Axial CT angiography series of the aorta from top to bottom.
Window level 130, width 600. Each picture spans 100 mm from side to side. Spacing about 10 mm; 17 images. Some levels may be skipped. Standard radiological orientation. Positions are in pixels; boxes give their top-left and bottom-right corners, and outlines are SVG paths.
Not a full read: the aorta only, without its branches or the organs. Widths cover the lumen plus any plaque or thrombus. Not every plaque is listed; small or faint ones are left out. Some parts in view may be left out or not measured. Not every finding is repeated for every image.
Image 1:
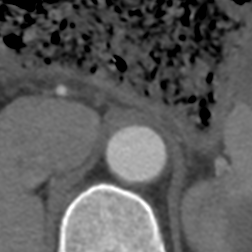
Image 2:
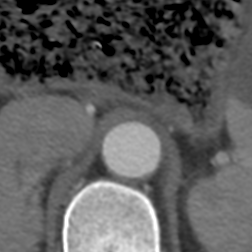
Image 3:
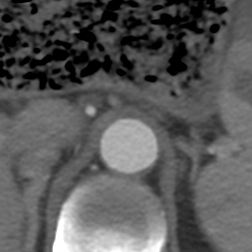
Image 3. Aorta outline M118 119H138L152 131L157 152L147 167L123 172L104 160L101 154L102 135Z: no aneurysm, dissection or stenosis, diameter about 22 mm.
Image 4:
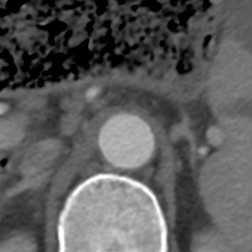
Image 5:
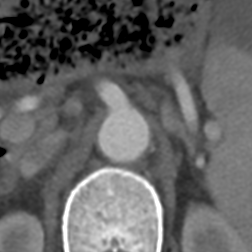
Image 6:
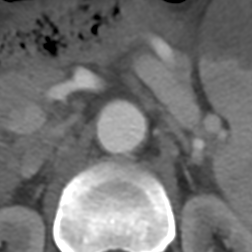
Image 5. Aorta outline M118 106L135 109L147 125V145L134 160L111 159L99 145L102 123L109 111Z: no aneurysm, dissection or stenosis, measuring 22 by 19 mm.
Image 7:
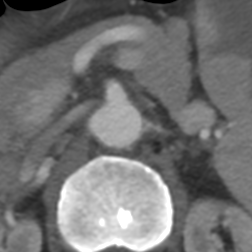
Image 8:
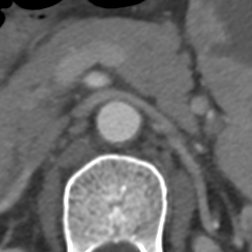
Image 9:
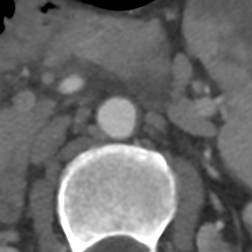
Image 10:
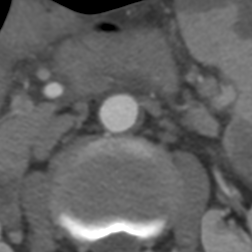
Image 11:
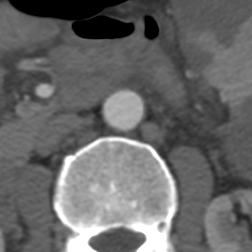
Image 11. Abdominal aorta outline M119 91L133 92L142 103V115L133 127H115L104 115V104Z: no aneurysm, dissection or stenosis, measuring 16 by 15 mm.
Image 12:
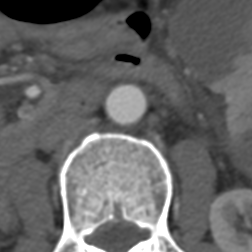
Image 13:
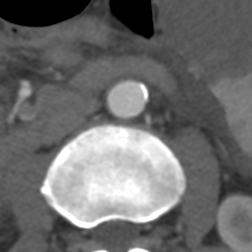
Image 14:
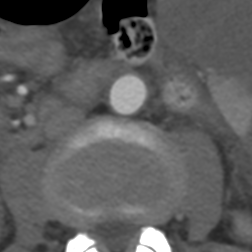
Image 13. Abdominal aorta outline M121 82H140L150 92V100L131 117H120L109 108V93Z: single lumen, without aneurysm or stenosis, measuring 17 by 14 mm. Wall calcification: (x=145, y=92), on the left side.
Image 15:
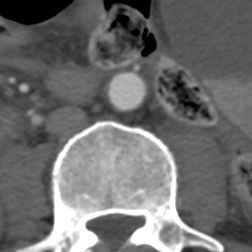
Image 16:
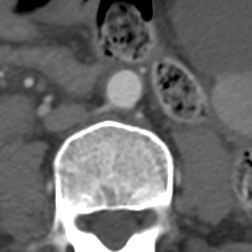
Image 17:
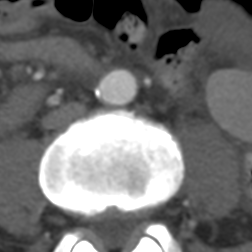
Image 16. Abdominal aorta outline M121 70L133 72L140 80V95L130 106H112L107 96V83Z: single lumen, without aneurysm or stenosis, diameter about 14 mm.
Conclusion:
No aneurysm, dissection or stenosis on these images. Atherosclerosis, with calcified and non-calcified wall material.